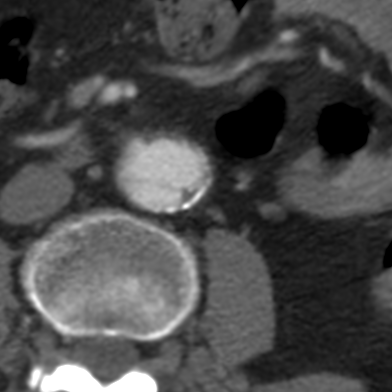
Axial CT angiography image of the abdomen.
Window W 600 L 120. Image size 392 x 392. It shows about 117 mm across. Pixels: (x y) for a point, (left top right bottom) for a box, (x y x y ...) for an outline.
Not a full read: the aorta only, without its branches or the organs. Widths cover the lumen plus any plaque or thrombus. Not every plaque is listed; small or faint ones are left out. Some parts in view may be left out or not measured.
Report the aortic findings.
Abdominal aorta outline (144 131 181 136 201 149 208 161 208 181 199 197 184 209 149 211 121 190 117 160 123 148): mild dilatation, 28 x 24 mm. Contrast-filled lumen: outline (158 140 185 145 203 159 199 188 193 192 189 186 182 186 176 206 145 207 132 197 128 190 130 179 123 174 136 142 150 145), about 250 HU. Non-calcified wall material: (123 182), on the right side; (124 157), on the right side; (148 137), on the anterior side. Wall calcification: (186 205), along the left posterior wall.